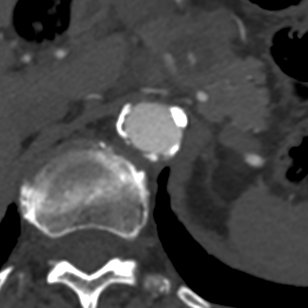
Transverse CT angiogram image through the aorta.
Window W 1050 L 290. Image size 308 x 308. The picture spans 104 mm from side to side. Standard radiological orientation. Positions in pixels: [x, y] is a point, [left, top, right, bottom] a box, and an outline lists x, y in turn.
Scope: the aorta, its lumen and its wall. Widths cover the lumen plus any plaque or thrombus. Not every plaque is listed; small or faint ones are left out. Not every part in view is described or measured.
FINDINGS
Aorta outline [127, 103, 157, 107, 177, 105, 183, 111, 179, 149, 172, 158, 149, 164, 137, 148, 129, 148, 118, 137, 118, 110]: no aneurysm, dissection or stenosis, measuring 24 by 20 mm. Patent lumen: outline [139, 105, 161, 107, 171, 123, 181, 130, 179, 143, 170, 144, 165, 154, 143, 150, 128, 137, 126, 120]. Calcified plaque: [121, 119], on the right side; [153, 157], along the posterior wall; [174, 149], on the left posterior side; [177, 118], on the left anterior side.
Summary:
No aneurysm, dissection or stenosis here. Atherosclerosis, with calcified plaque.